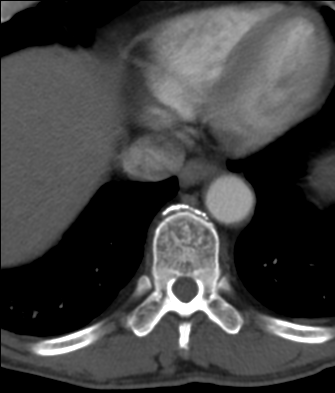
CT angiography of the aorta, axial slice.
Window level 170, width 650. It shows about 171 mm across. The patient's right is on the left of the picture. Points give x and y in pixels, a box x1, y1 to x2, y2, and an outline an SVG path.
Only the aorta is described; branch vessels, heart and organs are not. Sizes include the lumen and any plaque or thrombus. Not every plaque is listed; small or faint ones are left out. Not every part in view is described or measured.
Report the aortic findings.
Aorta x1=203 y1=174 x2=253 y2=224: single lumen, without aneurysm or stenosis, 27 x 26 mm. Patent lumen: outline M221 177L239 179L252 195L251 207L241 219L224 222L217 219L207 206L208 190Z.